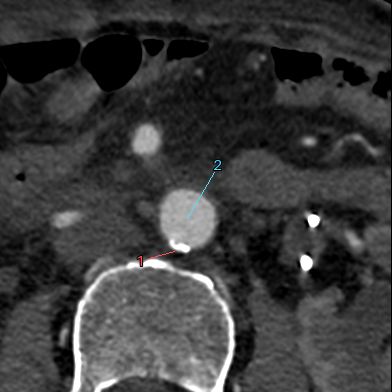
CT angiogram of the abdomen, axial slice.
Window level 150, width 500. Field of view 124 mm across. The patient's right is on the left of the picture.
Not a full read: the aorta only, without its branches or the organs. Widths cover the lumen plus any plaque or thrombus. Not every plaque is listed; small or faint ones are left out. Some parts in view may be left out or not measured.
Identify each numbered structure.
1. Calcified plaque in the abdominal aorta.
2. Lumen of the abdominal aorta.
No aneurysm, dissection or stenosis here. Atherosclerosis, with aortic wall calcification.